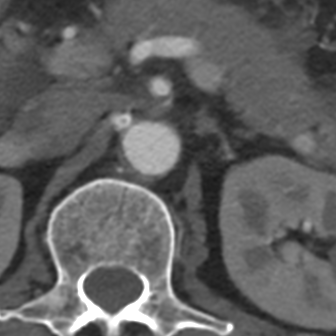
Axial CT angiography image of the abdomen.
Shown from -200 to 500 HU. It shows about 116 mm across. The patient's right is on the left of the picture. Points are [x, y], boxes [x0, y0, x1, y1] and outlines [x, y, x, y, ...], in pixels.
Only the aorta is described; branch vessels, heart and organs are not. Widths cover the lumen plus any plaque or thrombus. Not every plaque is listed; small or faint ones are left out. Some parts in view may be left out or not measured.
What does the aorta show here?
Abdominal aorta [125, 123, 177, 172]: single lumen, without aneurysm or stenosis, 20 x 17 mm. Patent lumen: near 280 HU.